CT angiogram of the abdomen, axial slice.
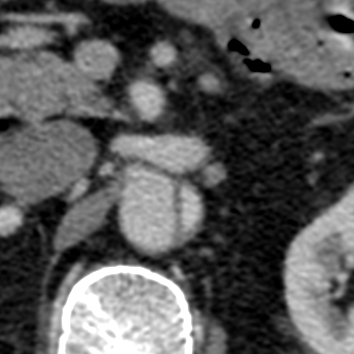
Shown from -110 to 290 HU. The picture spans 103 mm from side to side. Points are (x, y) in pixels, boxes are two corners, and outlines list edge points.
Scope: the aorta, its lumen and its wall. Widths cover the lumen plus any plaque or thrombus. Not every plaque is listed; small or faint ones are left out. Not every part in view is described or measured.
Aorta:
Abdominal aorta outline (137, 171) (153, 171) (193, 193) (195, 223) (162, 249) (147, 249) (123, 230) (123, 190): dissection, diameter about 22 mm. True lumen: (148, 212), near 160 HU. False lumen: outline (184, 186) (193, 193) (195, 211) (195, 223) (188, 230) (182, 229) (180, 216) (180, 190), along the left wall, near 180 HU.
Summary:
Dissection of the abdominal aorta.